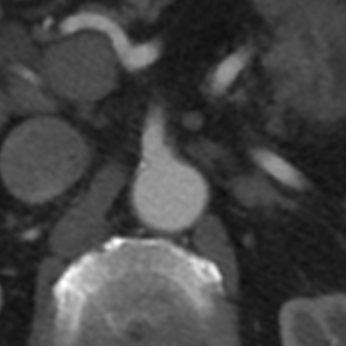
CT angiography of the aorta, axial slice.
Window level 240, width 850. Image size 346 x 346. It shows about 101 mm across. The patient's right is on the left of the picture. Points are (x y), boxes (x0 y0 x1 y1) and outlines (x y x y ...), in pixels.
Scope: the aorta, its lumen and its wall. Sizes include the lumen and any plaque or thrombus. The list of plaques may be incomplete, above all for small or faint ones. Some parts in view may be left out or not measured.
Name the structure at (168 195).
Lumen of the aorta.
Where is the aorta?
Outline (146 157 168 157 200 177 200 211 187 224 156 227 142 215 135 201 135 187).
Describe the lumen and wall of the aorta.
Lumen: about 310 HU.
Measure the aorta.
22 x 20 mm.
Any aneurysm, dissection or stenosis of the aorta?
Not aneurysmal, dissected or narrowed.